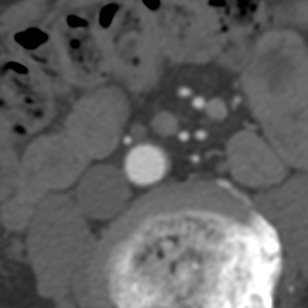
Axial CT angiography image of the abdomen.
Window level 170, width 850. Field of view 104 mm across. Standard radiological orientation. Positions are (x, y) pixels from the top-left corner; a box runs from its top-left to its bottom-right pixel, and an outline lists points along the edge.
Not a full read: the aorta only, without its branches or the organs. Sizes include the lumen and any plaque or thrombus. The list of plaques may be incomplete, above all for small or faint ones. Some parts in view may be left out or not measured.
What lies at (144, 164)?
Contrast-filled lumen of the abdominal aorta.
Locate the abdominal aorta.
(125, 146)-(166, 183).
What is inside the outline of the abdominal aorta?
Contrast-filled lumen: about 360 HU.
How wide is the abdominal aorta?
Measuring 14 by 13 mm.
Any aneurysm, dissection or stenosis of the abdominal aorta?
Not aneurysmal, dissected or narrowed.